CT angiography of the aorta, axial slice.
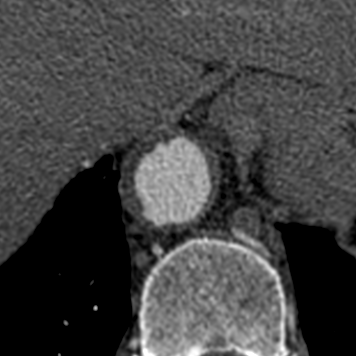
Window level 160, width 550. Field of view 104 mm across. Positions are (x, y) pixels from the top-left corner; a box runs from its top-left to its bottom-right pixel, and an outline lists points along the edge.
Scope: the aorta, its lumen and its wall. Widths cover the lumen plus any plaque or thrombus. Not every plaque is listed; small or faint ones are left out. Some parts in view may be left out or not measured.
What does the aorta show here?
Aorta (127, 139)-(209, 223): not aneurysmal, dissected or narrowed, measuring 25 by 24 mm. Non-calcified plaque or thrombus: outline (153, 141) (156, 149) (144, 156) (135, 172) (135, 188) (144, 206) (140, 213) (127, 195) (127, 167), on the right side.